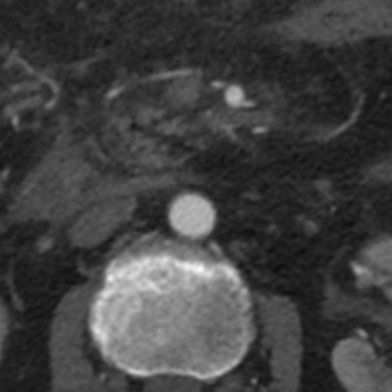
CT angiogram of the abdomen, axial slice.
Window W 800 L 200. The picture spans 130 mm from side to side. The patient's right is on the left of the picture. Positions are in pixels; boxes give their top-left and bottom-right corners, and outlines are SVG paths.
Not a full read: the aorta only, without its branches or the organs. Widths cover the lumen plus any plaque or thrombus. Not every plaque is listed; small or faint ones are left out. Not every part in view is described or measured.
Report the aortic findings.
Abdominal aorta: x1=171 y1=196 x2=214 y2=236
- finding: single lumen, without aneurysm or stenosis
- size: about 14 mm across